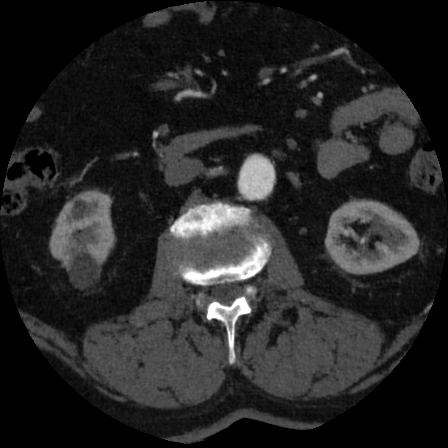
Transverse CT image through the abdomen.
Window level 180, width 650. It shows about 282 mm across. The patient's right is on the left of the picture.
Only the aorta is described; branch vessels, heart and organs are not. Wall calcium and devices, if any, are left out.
The image passes through the abdominal aorta.
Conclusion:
Contrast-enhanced, arterial phase. The aortic blood measures about 320 HU. No aneurysm or dissection.